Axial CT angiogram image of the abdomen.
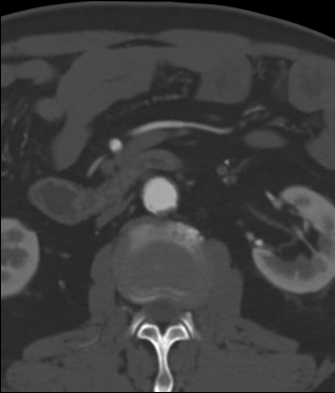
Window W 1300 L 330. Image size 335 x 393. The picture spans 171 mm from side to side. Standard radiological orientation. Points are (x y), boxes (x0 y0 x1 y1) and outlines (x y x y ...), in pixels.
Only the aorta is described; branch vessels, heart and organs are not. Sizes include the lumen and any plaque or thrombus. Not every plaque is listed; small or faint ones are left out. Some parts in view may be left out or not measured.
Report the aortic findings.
Abdominal aorta (143 177 176 211): not aneurysmal, dissected or narrowed, 18 x 16 mm. Lumen: near 530 HU.